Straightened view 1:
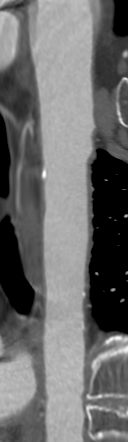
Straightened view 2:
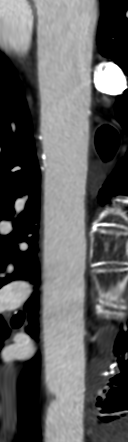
CT angiography: the aorta straightened along its center line, two perpendicular views.
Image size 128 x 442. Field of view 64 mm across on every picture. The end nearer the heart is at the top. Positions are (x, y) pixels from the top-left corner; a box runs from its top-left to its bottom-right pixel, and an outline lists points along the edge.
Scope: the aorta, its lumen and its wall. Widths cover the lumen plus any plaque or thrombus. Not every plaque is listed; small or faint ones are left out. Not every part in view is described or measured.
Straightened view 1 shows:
Aorta from the ascending part to the descending thoracic part (32, 0)-(93, 441): single lumen, without aneurysm or stenosis, greatest width here about 28 mm. Calcified plaque: (44, 174).
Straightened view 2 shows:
Aorta from the ascending part to the descending thoracic part (33, 0)-(95, 441): no aneurysm, dissection or stenosis, up to about 27 mm wide on this picture. Non-calcified plaque or thrombus: (39, 145). Calcified plaque: (40, 137); (44, 157).
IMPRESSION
No aneurysm, dissection or stenosis here. Atherosclerosis, with calcified plaque and non-calcified plaque or thrombus.